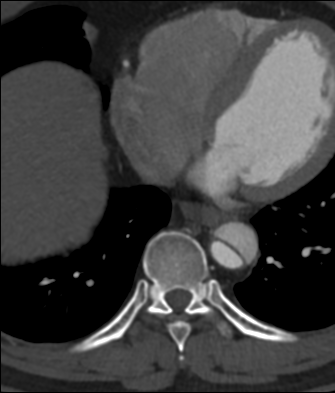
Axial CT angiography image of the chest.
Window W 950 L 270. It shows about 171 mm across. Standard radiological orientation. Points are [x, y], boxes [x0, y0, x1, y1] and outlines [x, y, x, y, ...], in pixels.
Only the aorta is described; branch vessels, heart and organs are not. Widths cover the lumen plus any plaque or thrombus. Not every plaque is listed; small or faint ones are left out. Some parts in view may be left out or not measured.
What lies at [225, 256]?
True lumen of the descending thoracic aorta.
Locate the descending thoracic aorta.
[211, 223, 256, 268].
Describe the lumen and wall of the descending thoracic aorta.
True lumen: outline [214, 241, 219, 244, 223, 242, 232, 253, 235, 252, 241, 258, 243, 263, 237, 268, 227, 268, 220, 264, 211, 253, 211, 244], on the right posterior side, about 430 HU. False lumen: [240, 236], on the left anterior side, near 320 HU.
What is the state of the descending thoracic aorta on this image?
Dissection, with two lumens.
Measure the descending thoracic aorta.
About 24 mm across.